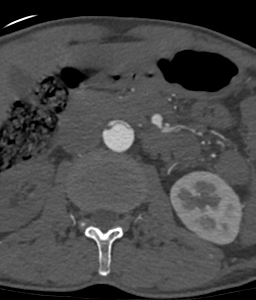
Transverse CT angiography image through the abdomen.
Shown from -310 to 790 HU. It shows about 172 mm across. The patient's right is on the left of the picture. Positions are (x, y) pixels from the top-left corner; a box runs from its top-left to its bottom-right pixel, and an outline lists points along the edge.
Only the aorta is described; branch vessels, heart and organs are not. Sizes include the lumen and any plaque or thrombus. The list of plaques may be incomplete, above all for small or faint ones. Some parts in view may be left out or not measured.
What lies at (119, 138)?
False lumen of the abdominal aorta.
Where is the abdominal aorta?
Outline (111, 121) (125, 122) (133, 131) (131, 144) (122, 151) (115, 151) (104, 142) (103, 131).
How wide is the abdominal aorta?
Measuring 21 by 20 mm.
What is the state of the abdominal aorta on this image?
Dissected, with a true and a false lumen.
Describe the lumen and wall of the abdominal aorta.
True lumen: (112, 123), on the right anterior side. False lumen: (119, 138), near 500 HU.